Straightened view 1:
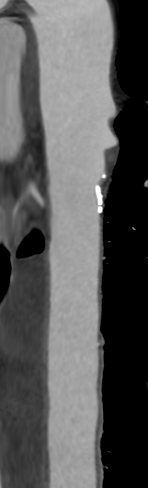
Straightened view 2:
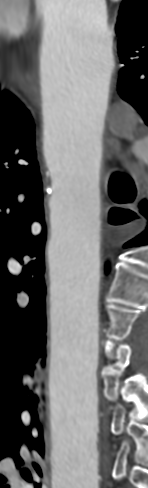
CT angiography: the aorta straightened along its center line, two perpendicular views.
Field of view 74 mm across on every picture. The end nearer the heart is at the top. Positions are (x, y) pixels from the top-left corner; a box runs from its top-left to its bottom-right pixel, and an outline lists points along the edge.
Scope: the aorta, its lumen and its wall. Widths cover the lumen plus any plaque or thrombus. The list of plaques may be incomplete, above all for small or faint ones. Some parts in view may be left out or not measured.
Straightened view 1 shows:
Aorta from the ascending part to the descending thoracic part (27, 0)-(116, 487): borderline in width in the ascending part, below aneurysm size; no dissection or stenosis, up to about 37 mm wide on this picture. Non-calcified wall material: (98, 423); (98, 471); (99, 337). Wall calcification: (99, 196); (103, 177).
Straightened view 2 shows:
Aorta from the ascending part to the descending thoracic part (37, 0)-(113, 487): borderline in width in the ascending part, below aneurysm size; no dissection or stenosis, up to about 36 mm wide on this picture. Non-calcified wall material: (49, 439). Wall calcification: (49, 190).
Conclusion:
Borderline calibre of the ascending aorta. Atherosclerosis, with calcified and non-calcified wall material.